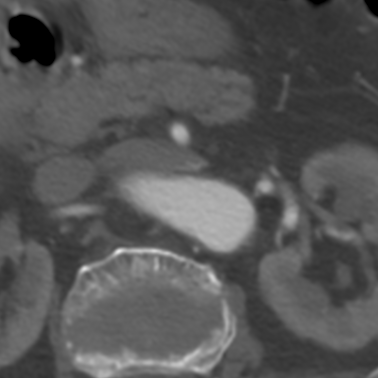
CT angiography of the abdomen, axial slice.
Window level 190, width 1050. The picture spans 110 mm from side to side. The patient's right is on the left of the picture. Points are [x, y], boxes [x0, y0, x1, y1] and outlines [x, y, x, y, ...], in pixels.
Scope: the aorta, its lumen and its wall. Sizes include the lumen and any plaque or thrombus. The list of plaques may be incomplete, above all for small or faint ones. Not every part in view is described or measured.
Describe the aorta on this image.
Abdominal aorta: [134, 178, 252, 249]
- finding: not aneurysmal, dissected or narrowed
- size: cut lengthwise, about 17 mm wide